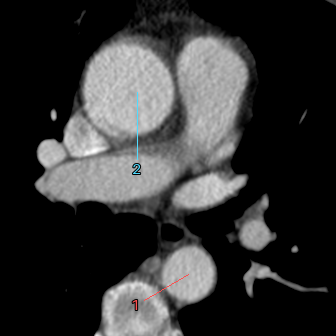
Axial CT angiogram image of the chest.
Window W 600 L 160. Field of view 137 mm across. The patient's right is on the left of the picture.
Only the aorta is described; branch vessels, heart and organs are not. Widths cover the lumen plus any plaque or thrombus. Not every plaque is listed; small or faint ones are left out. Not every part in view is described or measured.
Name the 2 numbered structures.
1. Lumen of the descending thoracic aorta.
2. Lumen of the proximal ascending aorta.
Borderline calibre of the proximal ascending aorta.